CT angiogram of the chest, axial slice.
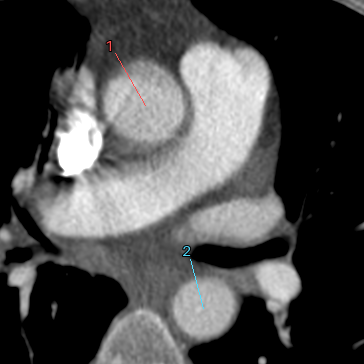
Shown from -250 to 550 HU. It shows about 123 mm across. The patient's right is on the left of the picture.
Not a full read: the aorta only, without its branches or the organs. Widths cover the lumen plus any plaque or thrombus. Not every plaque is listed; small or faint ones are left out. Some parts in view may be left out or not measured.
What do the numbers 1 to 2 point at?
1. Patent lumen of the ascending aorta.
2. Patent lumen of the descending aorta.
No aneurysm, dissection or stenosis here.